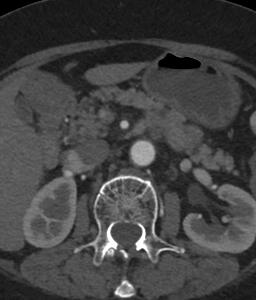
Axial CT angiography image of the abdomen.
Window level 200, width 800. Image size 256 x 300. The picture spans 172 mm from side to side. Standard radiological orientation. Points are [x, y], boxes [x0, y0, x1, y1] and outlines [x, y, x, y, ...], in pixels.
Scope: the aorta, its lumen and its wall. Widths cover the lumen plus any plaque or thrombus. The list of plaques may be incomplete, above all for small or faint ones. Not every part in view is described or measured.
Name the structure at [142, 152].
Patent lumen of the abdominal aorta.
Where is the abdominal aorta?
[131, 141, 154, 164].
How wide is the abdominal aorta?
Measuring 17 by 16 mm.
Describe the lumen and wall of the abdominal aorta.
Patent lumen: near 320 HU.
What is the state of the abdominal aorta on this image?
Single lumen, without aneurysm or stenosis.